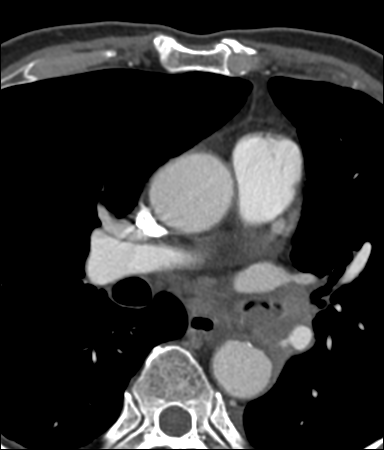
Transverse CT angiogram image through the chest.
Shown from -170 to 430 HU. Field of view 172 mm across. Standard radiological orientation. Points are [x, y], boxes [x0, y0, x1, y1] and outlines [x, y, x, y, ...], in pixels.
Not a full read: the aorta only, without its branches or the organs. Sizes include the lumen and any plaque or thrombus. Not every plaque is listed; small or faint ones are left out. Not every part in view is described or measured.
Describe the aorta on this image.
Ascending aorta: [150, 155, 231, 231]
- finding: slightly wide (borderline), with no dissection or stenosis
- size: about 35 mm across
- lumen: about 240 HU
Descending aorta: [210, 336, 270, 396]
- finding: single lumen, without aneurysm or stenosis
- size: diameter about 27 mm
- non-calcified plaque or thrombus: [235, 339], on the anterior side